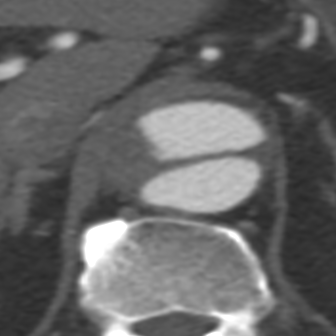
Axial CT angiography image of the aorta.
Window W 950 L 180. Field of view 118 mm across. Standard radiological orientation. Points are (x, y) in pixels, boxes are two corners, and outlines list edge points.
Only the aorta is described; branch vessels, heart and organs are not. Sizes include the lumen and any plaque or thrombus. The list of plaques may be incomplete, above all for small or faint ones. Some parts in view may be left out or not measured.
Findings:
Aorta (105, 83)-(270, 212): dissection, with two lumens, 59 x 46 mm. True lumen: (204, 182), along the posterior wall. False lumen: outline (186, 102) (227, 104) (247, 112) (262, 129) (264, 138) (241, 149) (159, 159) (154, 154) (156, 146) (139, 126) (139, 120) (157, 108), on the left anterior side, about 410 HU. Non-calcified wall material: (130, 156), on the right side, near 50 HU.
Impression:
Dissection of the aorta.